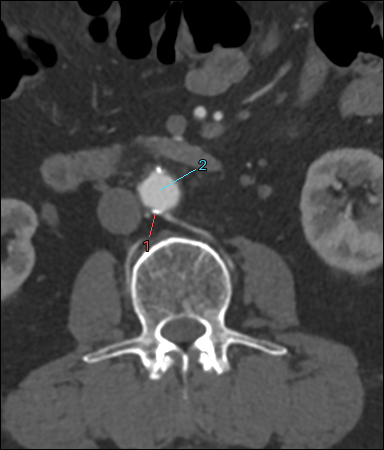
Transverse CT angiography image through the abdomen.
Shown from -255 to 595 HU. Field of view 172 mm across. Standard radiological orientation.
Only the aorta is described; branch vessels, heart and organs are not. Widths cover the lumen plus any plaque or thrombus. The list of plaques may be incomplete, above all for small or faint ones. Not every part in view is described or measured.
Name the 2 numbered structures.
1. Wall calcification in the abdominal aorta.
2. Patent lumen of the abdominal aorta.
No aneurysm, dissection or stenosis here. Calcified plaque.